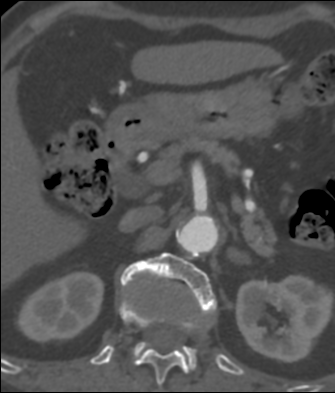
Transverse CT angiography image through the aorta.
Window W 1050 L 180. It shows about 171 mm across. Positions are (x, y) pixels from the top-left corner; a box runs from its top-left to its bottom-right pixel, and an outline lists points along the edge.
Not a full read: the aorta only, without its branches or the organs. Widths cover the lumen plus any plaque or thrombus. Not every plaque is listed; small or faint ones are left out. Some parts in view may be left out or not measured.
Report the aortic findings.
Aorta outline (195, 210) (204, 210) (216, 221) (219, 228) (219, 239) (210, 252) (199, 256) (190, 256) (177, 240) (177, 228) (179, 222): single lumen, without aneurysm or stenosis, about 23 mm across. Lumen: outline (194, 216) (201, 217) (218, 227) (218, 240) (207, 252) (201, 252) (198, 249) (190, 253) (178, 242) (182, 227). Wall calcification: (195, 254), on the posterior side.